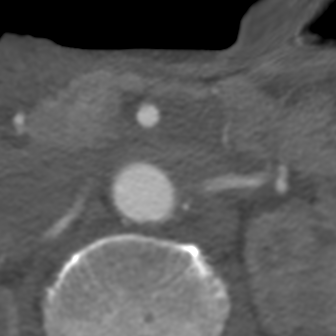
Transverse CT angiography image through the abdomen.
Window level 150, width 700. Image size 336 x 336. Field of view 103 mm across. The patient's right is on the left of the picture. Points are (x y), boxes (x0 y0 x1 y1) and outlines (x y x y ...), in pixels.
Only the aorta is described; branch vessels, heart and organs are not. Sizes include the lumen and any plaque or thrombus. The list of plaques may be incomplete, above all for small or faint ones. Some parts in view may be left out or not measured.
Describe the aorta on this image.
Abdominal aorta: (113 164 171 220)
- finding: no aneurysm, dissection or stenosis
- size: about 18 mm across